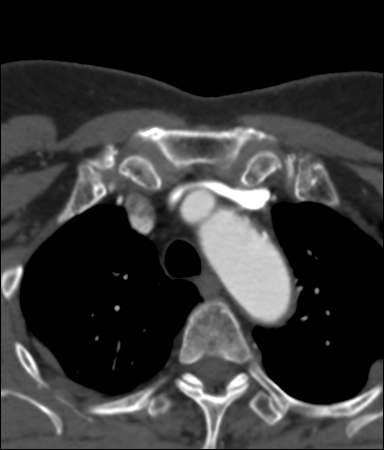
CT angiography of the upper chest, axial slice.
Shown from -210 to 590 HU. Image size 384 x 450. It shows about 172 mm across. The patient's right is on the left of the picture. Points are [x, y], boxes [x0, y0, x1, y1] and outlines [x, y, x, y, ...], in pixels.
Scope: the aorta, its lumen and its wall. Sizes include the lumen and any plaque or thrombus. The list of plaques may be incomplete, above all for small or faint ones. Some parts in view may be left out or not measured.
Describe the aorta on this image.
Aortic arch [191, 207, 293, 321]: single lumen, without aneurysm or stenosis, seen along its length, about 28 mm in width. Lumen: about 420 HU.